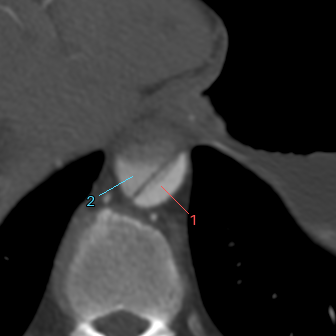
Axial CT angiography image of the aorta.
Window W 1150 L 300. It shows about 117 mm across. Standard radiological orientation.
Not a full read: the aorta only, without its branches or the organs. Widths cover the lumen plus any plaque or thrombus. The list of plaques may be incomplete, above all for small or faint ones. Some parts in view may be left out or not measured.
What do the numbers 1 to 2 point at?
1. True lumen of the aorta.
2. False lumen of the aorta.
Dissection of the aorta.